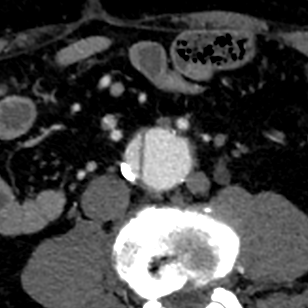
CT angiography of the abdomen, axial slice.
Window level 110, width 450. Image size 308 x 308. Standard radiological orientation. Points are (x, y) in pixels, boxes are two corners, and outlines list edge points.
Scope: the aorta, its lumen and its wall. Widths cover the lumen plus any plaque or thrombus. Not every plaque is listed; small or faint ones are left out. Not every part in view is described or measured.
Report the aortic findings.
Abdominal aorta (117, 127)-(192, 192): dissection, with two lumens. True lumen: (130, 156), on the right side, near 220 HU. False lumen: (165, 160), near 240 HU. Calcified plaque: (126, 174), on the right side.